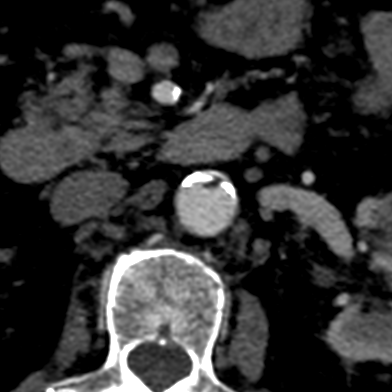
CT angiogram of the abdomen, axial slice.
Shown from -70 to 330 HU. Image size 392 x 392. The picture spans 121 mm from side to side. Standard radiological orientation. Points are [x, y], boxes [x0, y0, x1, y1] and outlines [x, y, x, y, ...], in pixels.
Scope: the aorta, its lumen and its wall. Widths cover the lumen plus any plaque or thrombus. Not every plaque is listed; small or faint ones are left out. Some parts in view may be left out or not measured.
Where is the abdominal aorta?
[177, 172, 235, 233].
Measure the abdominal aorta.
About 19 mm across.
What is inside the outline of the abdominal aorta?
Contrast-filled lumen: outline [195, 182, 201, 182, 204, 189, 218, 186, 235, 203, 232, 216, 215, 233, 197, 233, 181, 221, 177, 194]. Calcified plaque: [194, 177], along the anterior wall.
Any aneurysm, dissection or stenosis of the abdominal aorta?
Not aneurysmal, dissected or narrowed.